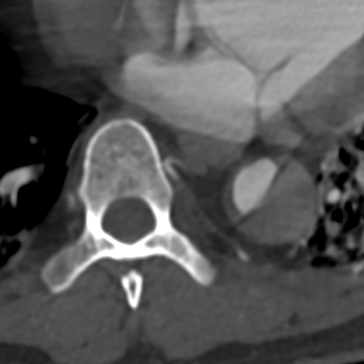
Transverse CT angiography image through the chest.
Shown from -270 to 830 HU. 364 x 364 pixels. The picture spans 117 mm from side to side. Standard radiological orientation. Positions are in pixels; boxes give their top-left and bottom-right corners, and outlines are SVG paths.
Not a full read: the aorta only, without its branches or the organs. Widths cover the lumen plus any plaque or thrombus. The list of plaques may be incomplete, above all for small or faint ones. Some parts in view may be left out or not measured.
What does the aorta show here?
Descending aorta outline M258 161H271L281 170L300 168L311 181L309 214L296 231L283 238L254 236L235 204L237 174Z: dissection, with two lumens, diameter about 25 mm. True lumen: outline M258 161H271L275 173L259 206L242 213L235 204V178L243 168Z, along the right anterior wall, about 410 HU. False lumen: outline M287 168H300L309 176V214L296 231L283 238H258L247 229L249 218L276 190Z, on the left posterior side, near 100 HU.